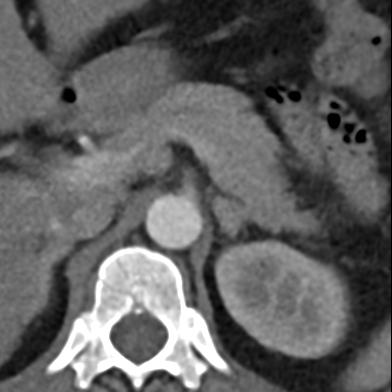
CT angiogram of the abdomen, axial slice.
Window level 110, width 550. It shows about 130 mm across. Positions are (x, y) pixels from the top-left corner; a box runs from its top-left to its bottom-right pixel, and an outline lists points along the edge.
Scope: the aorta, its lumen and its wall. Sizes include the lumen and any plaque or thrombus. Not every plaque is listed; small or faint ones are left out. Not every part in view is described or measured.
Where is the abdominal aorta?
(147, 195)-(201, 246).
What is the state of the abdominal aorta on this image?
Unremarkable.
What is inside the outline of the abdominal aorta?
Lumen: about 230 HU.
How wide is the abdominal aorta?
Measuring 19 by 17 mm.